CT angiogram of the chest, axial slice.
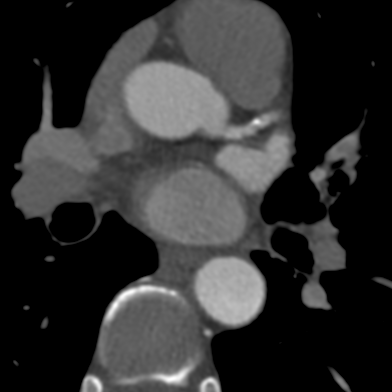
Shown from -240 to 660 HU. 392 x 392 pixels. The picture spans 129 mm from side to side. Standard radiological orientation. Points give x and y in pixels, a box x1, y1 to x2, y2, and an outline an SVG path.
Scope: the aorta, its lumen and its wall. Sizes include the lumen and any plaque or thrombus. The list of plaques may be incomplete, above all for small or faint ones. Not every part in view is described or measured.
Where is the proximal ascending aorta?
Outline M155 62L192 71L210 83V88L224 103V118L218 131L195 127L183 135H159L138 121L127 105L125 84L138 69Z.
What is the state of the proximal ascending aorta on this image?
Single lumen, without aneurysm or stenosis.
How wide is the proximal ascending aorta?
Short axis about 23 mm (oblique cut).
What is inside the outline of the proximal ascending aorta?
Lumen: near 300 HU.
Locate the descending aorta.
Outline M216 258H238L246 262L257 271L263 283L259 308L242 323L220 321L197 298V275Z.
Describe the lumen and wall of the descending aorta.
Lumen: near 370 HU.
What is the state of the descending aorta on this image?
Not aneurysmal, dissected or narrowed.
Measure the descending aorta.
Diameter about 22 mm.